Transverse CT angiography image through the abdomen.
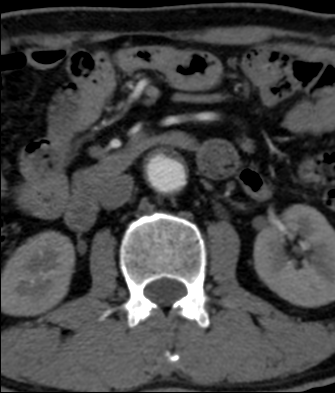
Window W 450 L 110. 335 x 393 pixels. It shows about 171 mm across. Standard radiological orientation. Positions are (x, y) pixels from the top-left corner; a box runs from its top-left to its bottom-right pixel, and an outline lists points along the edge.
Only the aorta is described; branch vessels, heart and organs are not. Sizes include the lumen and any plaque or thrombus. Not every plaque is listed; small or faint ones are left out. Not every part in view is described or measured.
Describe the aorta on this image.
Abdominal aorta (147, 155)-(185, 190): single lumen, without aneurysm or stenosis, measuring 21 by 17 mm.